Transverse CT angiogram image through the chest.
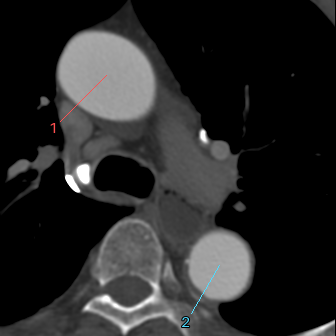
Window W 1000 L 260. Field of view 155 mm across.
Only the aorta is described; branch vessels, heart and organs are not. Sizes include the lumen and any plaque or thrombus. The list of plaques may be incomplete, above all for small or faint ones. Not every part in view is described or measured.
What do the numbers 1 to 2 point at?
1. Patent lumen of the ascending aorta.
2. Patent lumen of the descending aorta.
Borderline calibre of the ascending aorta.